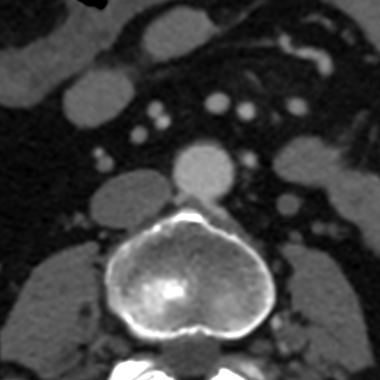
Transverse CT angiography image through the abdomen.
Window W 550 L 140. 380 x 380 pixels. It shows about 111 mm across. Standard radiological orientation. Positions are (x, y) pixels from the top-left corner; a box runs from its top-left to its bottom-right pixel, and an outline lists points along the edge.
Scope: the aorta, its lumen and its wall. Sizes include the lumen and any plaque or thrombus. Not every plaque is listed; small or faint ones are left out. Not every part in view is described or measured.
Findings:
Abdominal aorta outline (196, 144) (213, 144) (233, 166) (233, 179) (219, 196) (193, 199) (174, 180) (178, 157): not aneurysmal, dissected or narrowed, 18 x 16 mm. Contrast-filled lumen: about 210 HU.
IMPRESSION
No aneurysm, dissection or stenosis here.